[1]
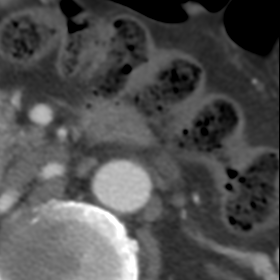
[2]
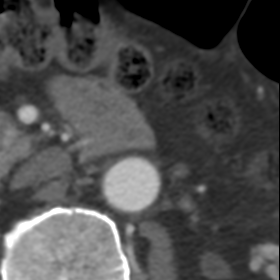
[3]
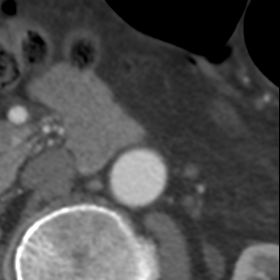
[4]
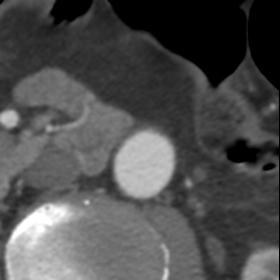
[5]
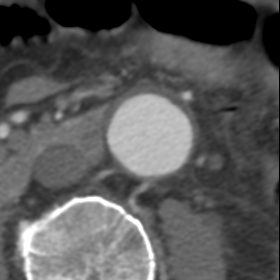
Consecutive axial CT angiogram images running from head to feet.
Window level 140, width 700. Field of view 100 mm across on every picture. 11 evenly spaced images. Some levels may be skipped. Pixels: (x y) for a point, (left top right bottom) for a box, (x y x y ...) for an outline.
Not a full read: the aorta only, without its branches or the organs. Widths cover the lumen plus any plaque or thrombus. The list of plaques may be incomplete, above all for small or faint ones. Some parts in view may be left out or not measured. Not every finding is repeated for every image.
Image 5. Abdominal aorta (107 81 195 176): aneurysmal, 34 x 32 mm. Non-calcified wall material: (165 91), on the anterior side.
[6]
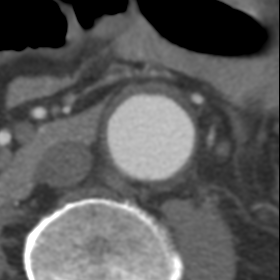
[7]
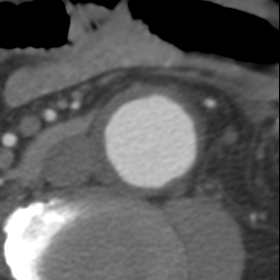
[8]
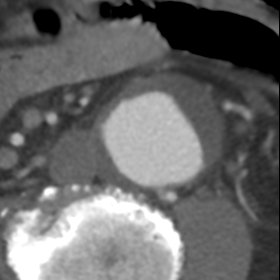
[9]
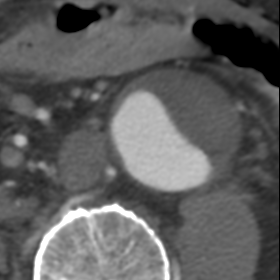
Image 7. Abdominal aorta (94 85 204 191): aneurysm, measuring 40 by 38 mm. Patent lumen: (150 141). Non-calcified wall material: (130 95), on the anterior side; (174 181), on the left posterior side.
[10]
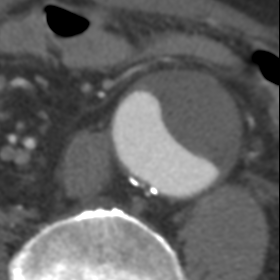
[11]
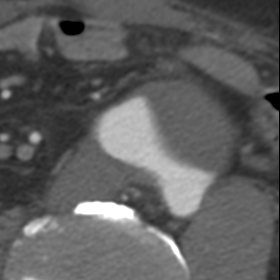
Image 10. Abdominal aorta (113 66 240 196): aneurysmal dilatation, 47 x 45 mm. Patent lumen: (150 149), on the right posterior side. Non-calcified wall material: (199 113), along the left anterior wall.
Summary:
Aneurysm of the abdominal aorta, seen from images 5 to 11, widest on image 9 (short axis about 45 mm). Non-calcified plaque or thrombus.